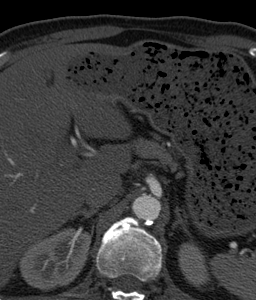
Transverse CT angiography image through the abdomen.
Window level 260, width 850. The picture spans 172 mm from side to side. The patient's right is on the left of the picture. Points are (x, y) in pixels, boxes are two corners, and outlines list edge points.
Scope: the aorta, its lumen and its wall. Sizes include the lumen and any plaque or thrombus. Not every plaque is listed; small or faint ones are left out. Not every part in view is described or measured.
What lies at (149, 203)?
Patent lumen of the abdominal aorta.
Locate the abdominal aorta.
Outline (154, 186) (159, 186) (161, 188) (159, 211) (150, 224) (144, 224) (134, 211) (133, 204) (139, 197) (150, 196).
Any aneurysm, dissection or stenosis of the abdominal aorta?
No aneurysm, dissection or stenosis.
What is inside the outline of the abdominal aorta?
Patent lumen: near 340 HU. Wall calcification: (149, 222), on the posterior side.
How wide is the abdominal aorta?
Short axis about 17 mm (oblique cut).